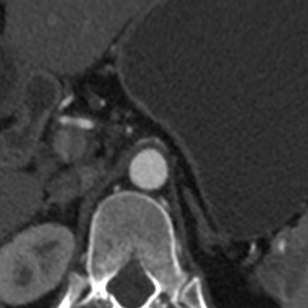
Axial CT angiography image of the aorta.
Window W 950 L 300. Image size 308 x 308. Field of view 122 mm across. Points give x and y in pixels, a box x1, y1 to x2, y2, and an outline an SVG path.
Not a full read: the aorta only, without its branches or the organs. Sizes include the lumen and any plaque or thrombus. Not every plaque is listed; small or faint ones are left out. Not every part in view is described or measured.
Findings:
Aorta outline M144 152L158 154L165 163V176L155 187H143L132 176V162Z: unremarkable, about 14 mm across.
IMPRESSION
Normal aorta here.